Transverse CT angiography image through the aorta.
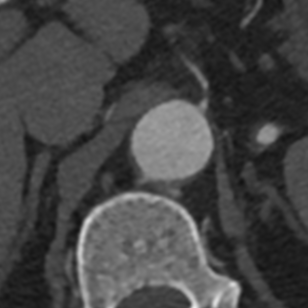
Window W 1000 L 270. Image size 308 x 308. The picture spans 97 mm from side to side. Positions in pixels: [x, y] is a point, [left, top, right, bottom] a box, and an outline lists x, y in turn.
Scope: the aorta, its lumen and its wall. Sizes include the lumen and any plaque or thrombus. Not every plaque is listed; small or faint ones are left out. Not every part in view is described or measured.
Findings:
Aorta [131, 99, 213, 179]: wider than usual, about 26 mm across.
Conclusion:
Mild dilatation of the aorta.